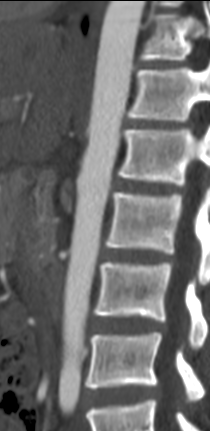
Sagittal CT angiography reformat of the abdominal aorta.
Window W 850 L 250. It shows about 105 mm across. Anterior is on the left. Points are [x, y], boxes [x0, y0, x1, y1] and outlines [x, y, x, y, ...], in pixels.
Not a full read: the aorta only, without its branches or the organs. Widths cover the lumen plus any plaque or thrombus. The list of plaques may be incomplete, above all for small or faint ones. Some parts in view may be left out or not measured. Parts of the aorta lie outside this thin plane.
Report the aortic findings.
Aorta from the descending thoracic part to the abdominal part outline [111, 1, 145, 3, 134, 40, 129, 90, 88, 291, 83, 323, 86, 351, 79, 363, 80, 379, 60, 379, 65, 356, 65, 285, 75, 224, 77, 178, 89, 144, 97, 53, 105, 13]: normal, greatest width here about 18 mm.